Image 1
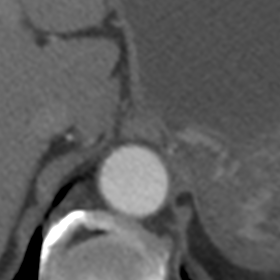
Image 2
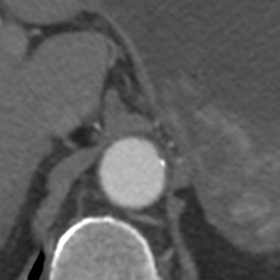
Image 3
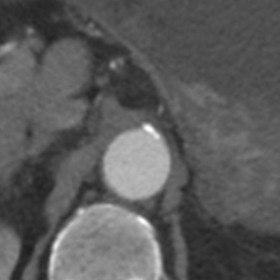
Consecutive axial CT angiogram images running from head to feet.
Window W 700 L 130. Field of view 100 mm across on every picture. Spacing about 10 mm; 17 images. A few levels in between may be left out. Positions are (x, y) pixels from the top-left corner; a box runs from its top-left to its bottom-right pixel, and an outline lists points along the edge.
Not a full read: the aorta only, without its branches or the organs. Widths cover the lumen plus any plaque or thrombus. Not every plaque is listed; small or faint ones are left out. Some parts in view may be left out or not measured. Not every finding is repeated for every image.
Image 3. Aorta (105, 123)-(168, 197): not aneurysmal, dissected or narrowed, measuring 27 by 23 mm. Calcified plaque: (148, 128), along the anterior wall.
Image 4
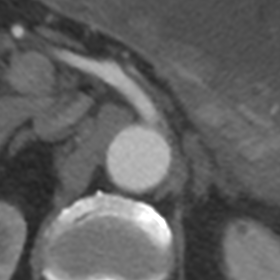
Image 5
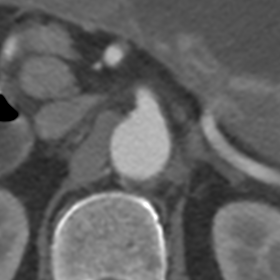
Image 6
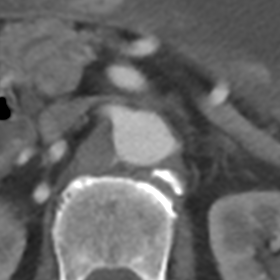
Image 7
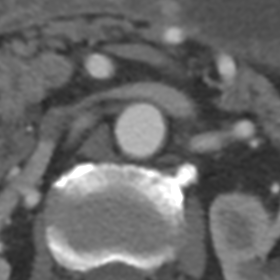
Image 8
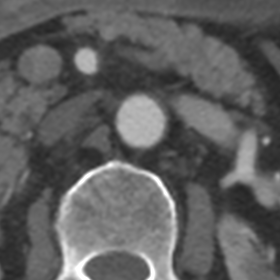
Image 8. Abdominal aorta (118, 97)-(162, 145): no aneurysm, dissection or stenosis, diameter about 17 mm.
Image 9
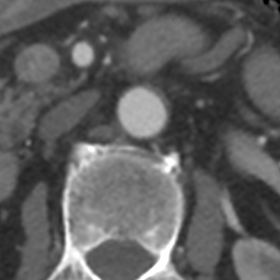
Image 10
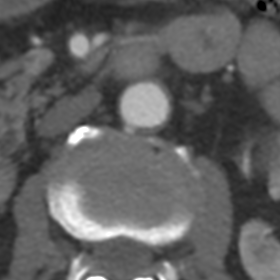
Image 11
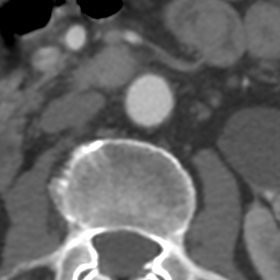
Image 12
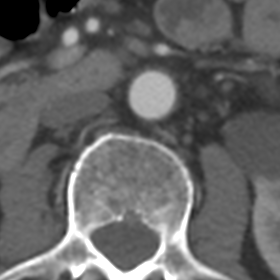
Image 9. Abdominal aorta (118, 89)-(164, 135): no aneurysm, dissection or stenosis, about 17 mm across.
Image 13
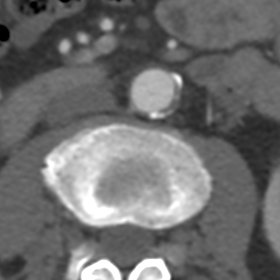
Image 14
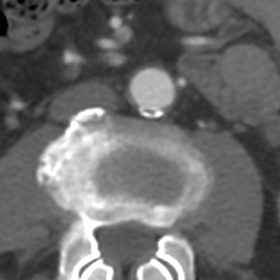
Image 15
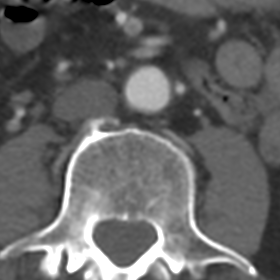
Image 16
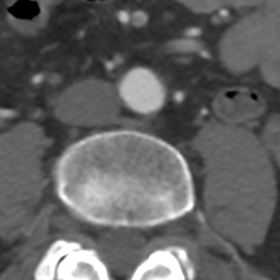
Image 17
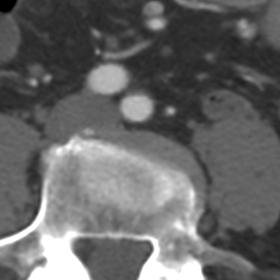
Image 15. Abdominal aorta (126, 69)-(168, 109): not aneurysmal, dissected or narrowed, about 15 mm across.
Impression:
No aneurysm, dissection or stenosis on these images. Atherosclerosis, with calcified plaque and non-calcified plaque or thrombus.